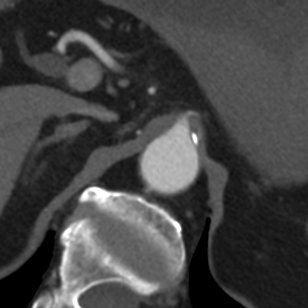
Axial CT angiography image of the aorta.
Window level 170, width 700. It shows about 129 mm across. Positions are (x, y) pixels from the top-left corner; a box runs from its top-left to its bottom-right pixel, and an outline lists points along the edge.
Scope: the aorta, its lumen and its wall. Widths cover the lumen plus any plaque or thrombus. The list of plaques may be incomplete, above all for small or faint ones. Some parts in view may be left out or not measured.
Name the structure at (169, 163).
Patent lumen of the aorta.
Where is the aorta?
Outline (165, 133) (192, 137) (197, 142) (195, 176) (187, 185) (174, 192) (160, 192) (151, 188) (142, 174) (142, 156) (146, 147).
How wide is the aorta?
About 25 mm across.
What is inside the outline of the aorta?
Patent lumen: about 310 HU.
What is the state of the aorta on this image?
Single lumen, without aneurysm or stenosis.